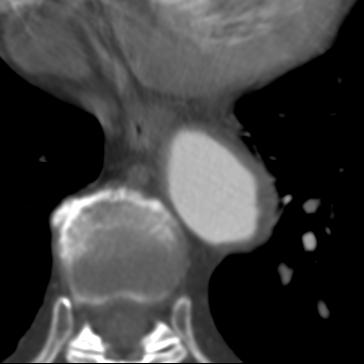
CT angiogram of the chest, axial slice.
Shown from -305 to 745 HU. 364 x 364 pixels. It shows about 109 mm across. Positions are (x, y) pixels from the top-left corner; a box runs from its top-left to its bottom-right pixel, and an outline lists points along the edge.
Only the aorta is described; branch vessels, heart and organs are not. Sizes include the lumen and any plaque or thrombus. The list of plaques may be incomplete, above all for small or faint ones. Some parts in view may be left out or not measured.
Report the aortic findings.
[{"segment": "descending aorta", "location": "(166, 129)-(257, 242)", "finding": "single lumen, without aneurysm or stenosis", "size": "short axis about 25 mm (oblique cut)"}]